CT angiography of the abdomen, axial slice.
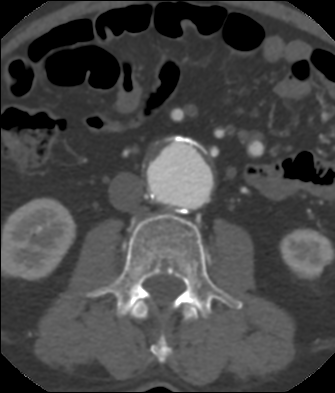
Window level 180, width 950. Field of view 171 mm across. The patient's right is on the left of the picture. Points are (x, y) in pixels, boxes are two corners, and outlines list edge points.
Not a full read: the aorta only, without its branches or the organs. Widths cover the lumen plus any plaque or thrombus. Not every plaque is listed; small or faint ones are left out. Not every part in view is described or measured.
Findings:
Abdominal aorta (141, 135)-(218, 213): aneurysmal dilatation, 40 x 36 mm. Contrast-filled lumen: (181, 177). Non-calcified wall material: (154, 151), on the right anterior side; (211, 164), on the left side. Calcified plaque: (178, 138), on the anterior side; (184, 211), on the posterior side.
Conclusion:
Aneurysm of the abdominal aorta. Calcified and non-calcified wall material.